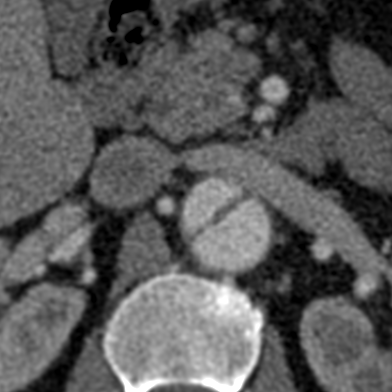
CT angiogram of the abdomen, axial slice.
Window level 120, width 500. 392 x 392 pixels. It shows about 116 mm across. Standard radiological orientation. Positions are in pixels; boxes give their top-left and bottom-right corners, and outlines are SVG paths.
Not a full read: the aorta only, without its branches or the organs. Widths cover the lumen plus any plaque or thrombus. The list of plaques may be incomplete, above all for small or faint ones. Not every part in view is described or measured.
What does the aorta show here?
Abdominal aorta x1=184 y1=177 x2=269 y2=274: dissection, 30 x 24 mm. True lumen: outline M209 177H220L225 182L234 177L235 183L242 186L241 192L190 234L184 228V205L195 187Z, on the right anterior side. False lumen: (x=235, y=236), on the left posterior side, about 190 HU.